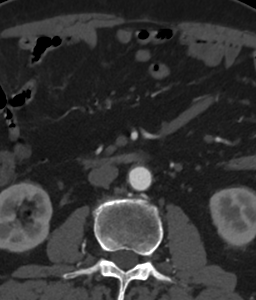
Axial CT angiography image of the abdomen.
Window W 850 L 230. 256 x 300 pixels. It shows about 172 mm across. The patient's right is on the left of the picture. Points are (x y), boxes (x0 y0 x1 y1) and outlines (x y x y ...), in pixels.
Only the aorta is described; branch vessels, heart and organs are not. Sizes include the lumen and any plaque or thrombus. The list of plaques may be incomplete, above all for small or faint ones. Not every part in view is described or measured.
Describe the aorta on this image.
Abdominal aorta: outline (136 164 145 164 149 167 150 181 143 189 135 188 127 176 128 169)
- finding: single lumen, without aneurysm or stenosis
- size: 18 x 16 mm
- patent lumen: (140 178)